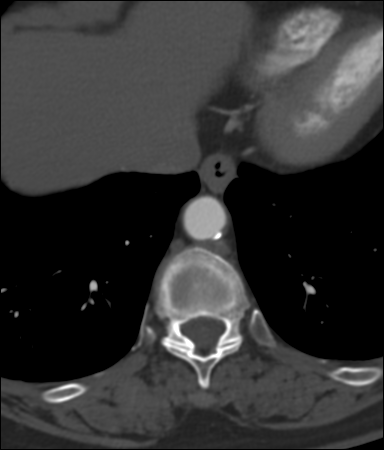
Transverse CT angiogram image through the chest.
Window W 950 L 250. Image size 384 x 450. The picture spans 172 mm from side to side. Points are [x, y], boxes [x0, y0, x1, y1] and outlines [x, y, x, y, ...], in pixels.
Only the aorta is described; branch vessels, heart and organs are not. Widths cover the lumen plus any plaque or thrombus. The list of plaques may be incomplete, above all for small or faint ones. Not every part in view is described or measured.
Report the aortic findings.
Descending thoracic aorta outline [201, 197, 217, 200, 227, 216, 227, 228, 217, 240, 195, 239, 186, 230, 185, 211, 192, 201]: no aneurysm, dissection or stenosis, about 20 mm across. Lumen: about 400 HU. Wall calcification: [218, 235], on the left posterior side.